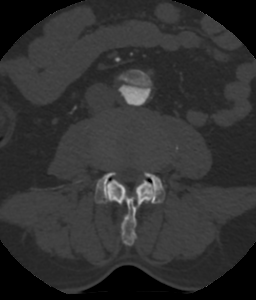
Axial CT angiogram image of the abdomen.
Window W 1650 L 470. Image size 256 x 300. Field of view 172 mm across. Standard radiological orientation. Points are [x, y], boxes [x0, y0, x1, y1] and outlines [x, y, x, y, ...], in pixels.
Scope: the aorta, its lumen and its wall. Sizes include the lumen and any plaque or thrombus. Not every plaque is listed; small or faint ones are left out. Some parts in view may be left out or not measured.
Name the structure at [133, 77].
False lumen of the abdominal aorta.
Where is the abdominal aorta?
Outline [127, 69, 140, 70, 150, 81, 152, 86, 151, 97, 146, 102, 134, 108, 125, 107, 114, 93, 116, 79].
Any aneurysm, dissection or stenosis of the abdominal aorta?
Dissection.
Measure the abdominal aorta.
About 26 mm across.
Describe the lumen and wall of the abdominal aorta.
True lumen: outline [122, 85, 150, 88, 150, 91, 142, 104, 129, 104, 119, 90], on the posterior side. False lumen: [133, 77], on the anterior side, near 210 HU.